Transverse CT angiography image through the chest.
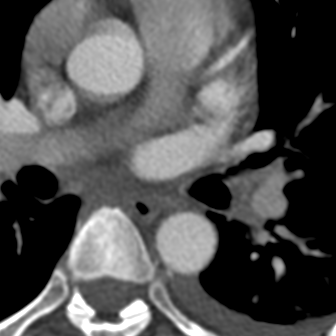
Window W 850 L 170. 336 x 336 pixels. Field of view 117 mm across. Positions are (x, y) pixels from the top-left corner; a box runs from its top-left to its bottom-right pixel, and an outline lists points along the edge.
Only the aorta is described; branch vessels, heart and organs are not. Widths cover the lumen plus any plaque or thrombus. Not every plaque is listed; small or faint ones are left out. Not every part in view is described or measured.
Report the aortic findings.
[{"segment": "ascending aorta", "location": "outline (95, 25) (121, 25) (136, 38) (143, 51) (143, 74) (136, 87) (121, 98) (91, 98) (77, 88) (69, 74) (69, 51) (73, 43) (81, 33)", "finding": "normal", "size": "diameter about 26 mm", "contrast-filled lumen": "about 350 HU"},
{"segment": "descending thoracic aorta", "location": "outline (175, 214) (199, 216) (212, 233) (210, 253) (194, 269) (179, 269) (161, 252) (161, 226)", "finding": "normal", "size": "about 19 mm across"}]